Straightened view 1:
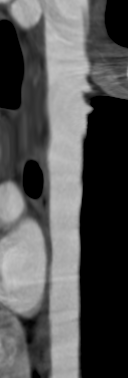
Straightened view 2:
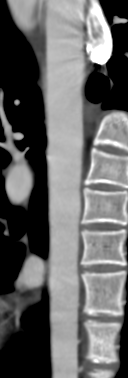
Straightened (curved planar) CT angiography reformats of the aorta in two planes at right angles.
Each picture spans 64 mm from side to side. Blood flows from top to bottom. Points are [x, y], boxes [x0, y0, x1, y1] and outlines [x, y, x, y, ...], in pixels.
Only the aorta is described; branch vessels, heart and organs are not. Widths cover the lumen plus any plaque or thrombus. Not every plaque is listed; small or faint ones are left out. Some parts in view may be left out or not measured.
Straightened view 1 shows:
Aorta from the ascending part to the descending thoracic part: [44, 0, 90, 377]
- finding: no aneurysm, dissection or stenosis
- size: greatest width here about 20 mm
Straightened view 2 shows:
Aorta from the ascending part to the descending thoracic part: [46, 0, 84, 377]
- finding: not aneurysmal, dissected or narrowed
- size: up to about 18 mm wide on this picture
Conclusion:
No aneurysm, dissection or stenosis here.